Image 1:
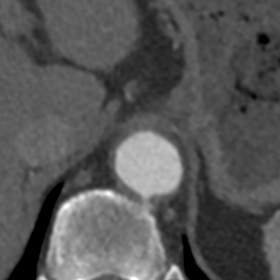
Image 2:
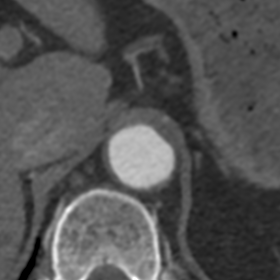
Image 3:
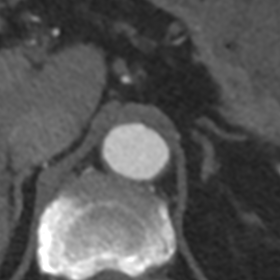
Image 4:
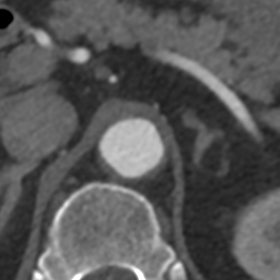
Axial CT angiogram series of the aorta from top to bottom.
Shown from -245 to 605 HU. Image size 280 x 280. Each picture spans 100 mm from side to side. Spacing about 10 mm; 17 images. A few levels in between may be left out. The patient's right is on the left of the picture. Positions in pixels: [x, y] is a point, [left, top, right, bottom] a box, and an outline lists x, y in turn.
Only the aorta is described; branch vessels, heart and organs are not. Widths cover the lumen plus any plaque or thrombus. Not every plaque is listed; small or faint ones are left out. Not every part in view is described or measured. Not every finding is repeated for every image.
Image 3. Aorta [103, 123, 168, 178]: no aneurysm, dissection or stenosis, 24 x 20 mm.
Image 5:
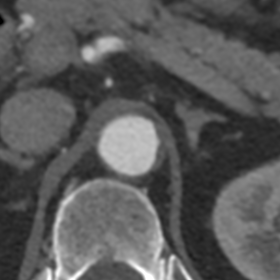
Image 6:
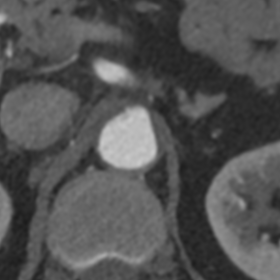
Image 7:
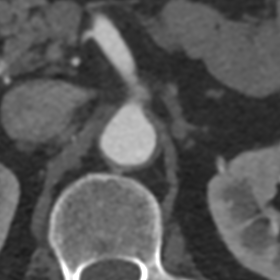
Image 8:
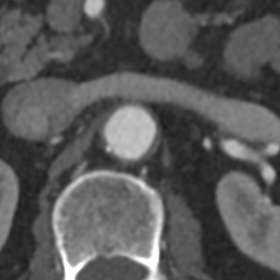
Image 7. Abdominal aorta [102, 102, 155, 165]: single lumen, without aneurysm or stenosis, measuring 22 by 19 mm.
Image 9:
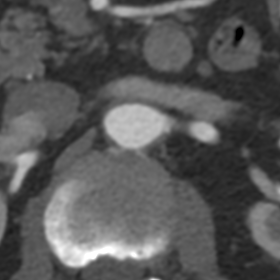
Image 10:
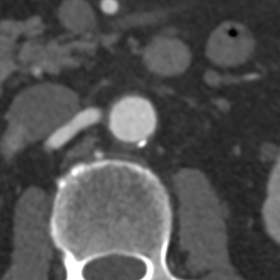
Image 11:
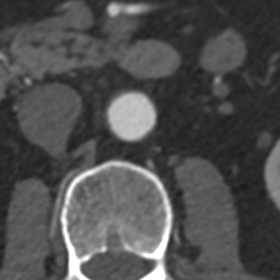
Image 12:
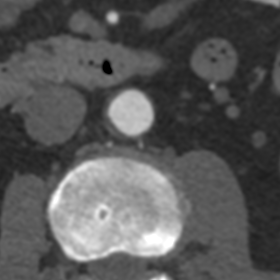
Image 12. Abdominal aorta [109, 89, 151, 135]: single lumen, without aneurysm or stenosis, measuring 16 by 15 mm.
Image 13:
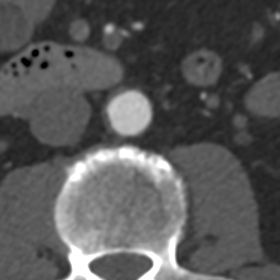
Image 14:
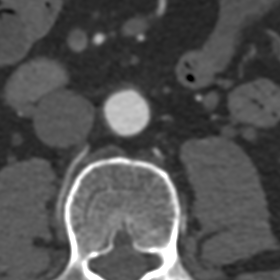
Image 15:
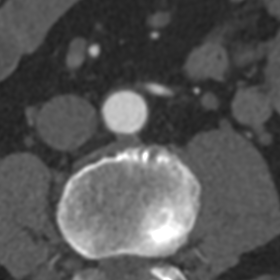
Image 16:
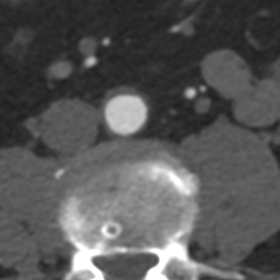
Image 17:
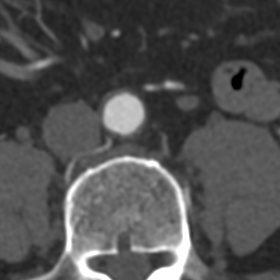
Image 15. Abdominal aorta [103, 91, 146, 133]: no aneurysm, dissection or stenosis, about 16 mm across.
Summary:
No aneurysm, dissection or stenosis on these images. Atherosclerosis, with calcified and non-calcified wall material.